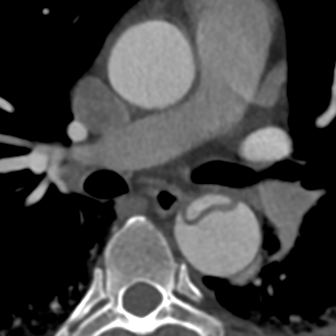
Axial CT angiogram image of the chest.
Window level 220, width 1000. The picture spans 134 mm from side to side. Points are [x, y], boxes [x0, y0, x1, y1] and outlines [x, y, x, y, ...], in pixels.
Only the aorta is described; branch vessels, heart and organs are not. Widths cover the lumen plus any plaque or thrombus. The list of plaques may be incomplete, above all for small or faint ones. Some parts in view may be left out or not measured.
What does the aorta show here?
Ascending aorta outline [151, 20, 160, 20, 176, 27, 186, 39, 193, 59, 193, 78, 189, 87, 173, 103, 164, 107, 144, 107, 130, 102, 115, 90, 108, 75, 111, 51, 118, 39, 128, 29]: not aneurysmal, dissected or narrowed, about 34 mm across.
Descending thoracic aorta outline [206, 195, 221, 195, 235, 204, 243, 204, 257, 223, 257, 249, 252, 259, 236, 272, 226, 275, 203, 272, 180, 249, 175, 236, 177, 219, 196, 200]: dissected, with a true and a false lumen, 34 x 31 mm. True lumen: [197, 207], on the right anterior side, near 350 HU. False lumen: [222, 243], near 330 HU.
The ascending aorta is spared here and on the rest of the scan: Stanford type B.